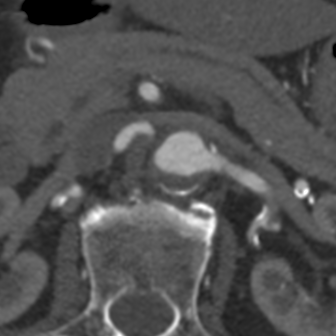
CT angiography of the abdomen, axial slice.
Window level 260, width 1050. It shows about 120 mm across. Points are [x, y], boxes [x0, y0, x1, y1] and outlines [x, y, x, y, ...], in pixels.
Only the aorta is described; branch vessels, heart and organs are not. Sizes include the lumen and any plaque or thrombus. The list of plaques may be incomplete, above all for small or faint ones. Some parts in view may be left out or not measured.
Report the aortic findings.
Abdominal aorta outline [178, 131, 191, 131, 214, 148, 214, 168, 207, 183, 186, 198, 165, 194, 150, 174, 153, 153]: not aneurysmal, dissected or narrowed, measuring 25 by 22 mm. Lumen: outline [179, 131, 195, 133, 208, 150, 214, 151, 212, 170, 182, 175, 165, 172, 157, 166, 153, 160, 157, 149], on the anterior side, near 420 HU. Non-calcified wall material: outline [152, 164, 175, 175, 190, 176, 203, 171, 210, 174, 203, 186, 195, 181, 189, 187, 172, 188, 163, 181, 153, 182, 150, 174], on the posterior side, about 60 HU.